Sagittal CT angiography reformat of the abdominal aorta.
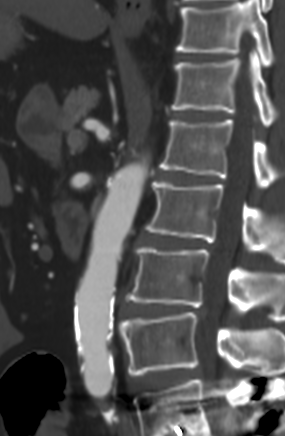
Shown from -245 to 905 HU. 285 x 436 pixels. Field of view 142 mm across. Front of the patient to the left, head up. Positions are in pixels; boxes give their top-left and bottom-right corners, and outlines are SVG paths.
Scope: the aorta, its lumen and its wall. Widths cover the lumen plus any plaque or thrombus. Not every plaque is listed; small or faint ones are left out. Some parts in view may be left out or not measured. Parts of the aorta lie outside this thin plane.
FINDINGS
Abdominal aorta outline M129 164H145L146 176L122 251L117 255L121 258L117 262L116 277L111 281L113 289L107 297L105 360L112 386L105 396H93L85 384L87 361L82 357L85 352L82 278L91 251L95 216L107 196V185Z: no aneurysm, dissection or stenosis, cut off-center by this plane.
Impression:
No aneurysm, dissection or stenosis here.